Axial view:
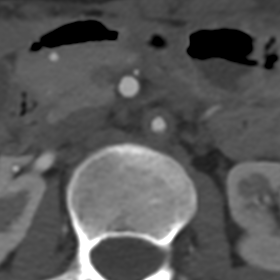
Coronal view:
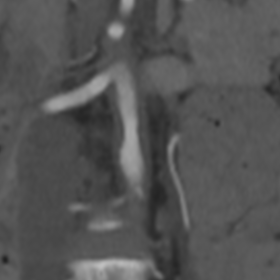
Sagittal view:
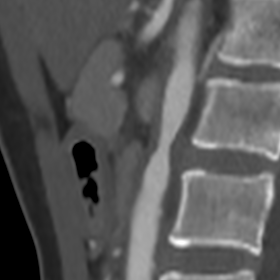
Enlarged CT angiogram views of one spot on the aorta in three planes.
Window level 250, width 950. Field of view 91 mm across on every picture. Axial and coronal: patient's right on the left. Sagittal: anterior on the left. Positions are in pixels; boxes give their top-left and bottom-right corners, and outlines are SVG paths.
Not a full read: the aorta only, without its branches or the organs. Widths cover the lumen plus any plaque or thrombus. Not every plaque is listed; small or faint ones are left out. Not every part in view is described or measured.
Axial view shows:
Abdominal aorta x1=142 y1=108 x2=174 y2=138: stenosis, measuring 11 by 10 mm. Lumen: (x=158, y=124), taking 15% of the vessel's area. Non-calcified wall material: (x=154, y=113), nearly circumferential.
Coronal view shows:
Abdominal aorta x1=110 y1=94 x2=151 y2=190: narrowed lumen (stenosis), greatest width here about 11 mm. Lumen: (x=130, y=158). Non-calcified wall material: (x=116, y=109); (x=144, y=175).
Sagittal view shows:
Abdominal aorta outline M185 15H194L196 23L188 109H163L168 80L179 57L177 38Z: single lumen, without aneurysm or stenosis, cut off-center by this plane.
Abdominal aorta outline M162 109L189 110L179 141V169L173 175L170 197L165 205L135 206L132 203L134 188L145 169L153 118L157 110Z: luminal narrowing, greatest width here about 11 mm. Lumen: (x=155, y=179). Non-calcified wall material: (x=155, y=133); (x=174, y=156).
Abdominal aorta x1=127 y1=206 x2=159 y2=279: single lumen, without aneurysm or stenosis, cut off-center by this plane.
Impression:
Stenosis of the abdominal aorta.